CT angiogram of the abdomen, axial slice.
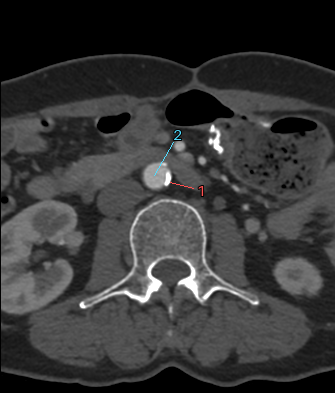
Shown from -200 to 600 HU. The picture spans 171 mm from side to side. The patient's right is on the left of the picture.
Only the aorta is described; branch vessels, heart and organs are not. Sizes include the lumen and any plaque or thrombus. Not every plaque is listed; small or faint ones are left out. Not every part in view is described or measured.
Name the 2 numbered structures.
1. Calcified plaque in the abdominal aorta.
2. Lumen of the abdominal aorta.
No aneurysm, dissection or stenosis here. Atherosclerosis, with calcified plaque.